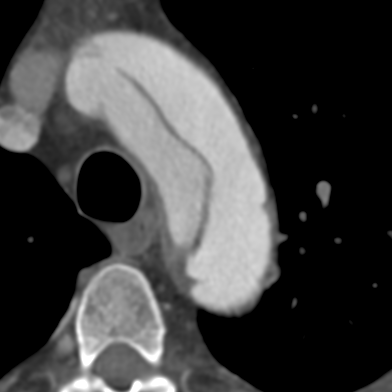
Transverse CT angiogram image through the upper chest.
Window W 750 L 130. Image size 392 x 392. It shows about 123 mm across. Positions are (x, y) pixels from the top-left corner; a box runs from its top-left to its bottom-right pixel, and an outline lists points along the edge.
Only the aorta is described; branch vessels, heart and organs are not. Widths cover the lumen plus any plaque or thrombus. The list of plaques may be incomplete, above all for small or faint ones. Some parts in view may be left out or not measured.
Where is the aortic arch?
Outline (107, 33) (131, 33) (168, 46) (213, 83) (234, 114) (264, 183) (264, 209) (270, 223) (268, 263) (257, 291) (245, 303) (216, 310) (184, 291) (166, 264) (158, 211) (143, 162) (103, 115) (86, 113) (70, 102) (66, 74) (74, 55) (96, 35).
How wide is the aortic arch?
Seen along its length, about 34 mm in width.
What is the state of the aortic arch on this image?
Dissected, with a true and a false lumen.
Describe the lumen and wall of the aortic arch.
True lumen: outline (79, 50) (112, 63) (121, 77) (131, 82) (153, 106) (163, 127) (198, 156) (204, 181) (202, 219) (188, 246) (175, 245) (158, 183) (143, 162) (119, 138) (101, 111) (86, 113) (70, 102) (66, 74). False lumen: outline (107, 33) (168, 46) (213, 83) (234, 114) (264, 183) (270, 223) (268, 263) (245, 303) (216, 310) (190, 294) (196, 281) (186, 260) (209, 231) (205, 222) (216, 215) (209, 203) (220, 196) (201, 173) (204, 166) (211, 171) (207, 161) (177, 123) (135, 79) (83, 49), near 330 HU. Non-calcified plaque or thrombus: (176, 259).